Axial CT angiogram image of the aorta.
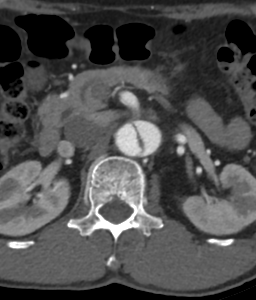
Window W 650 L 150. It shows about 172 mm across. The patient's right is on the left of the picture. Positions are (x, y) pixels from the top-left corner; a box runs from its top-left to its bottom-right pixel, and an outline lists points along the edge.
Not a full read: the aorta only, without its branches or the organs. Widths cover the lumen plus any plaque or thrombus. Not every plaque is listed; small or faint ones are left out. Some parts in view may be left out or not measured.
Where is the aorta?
(116, 121)-(160, 155).
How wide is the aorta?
30 x 23 mm.
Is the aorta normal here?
Dissected, with a true and a false lumen.
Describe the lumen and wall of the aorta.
True lumen: (125, 135), along the right wall, near 360 HU. False lumen: outline (134, 121) (148, 122) (158, 130) (160, 140) (152, 152) (148, 153) (145, 150) (143, 139), on the left side, near 340 HU.